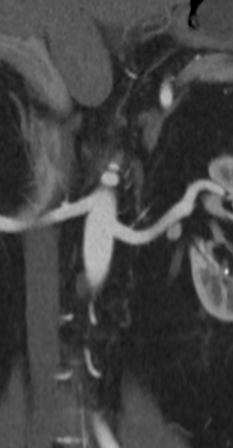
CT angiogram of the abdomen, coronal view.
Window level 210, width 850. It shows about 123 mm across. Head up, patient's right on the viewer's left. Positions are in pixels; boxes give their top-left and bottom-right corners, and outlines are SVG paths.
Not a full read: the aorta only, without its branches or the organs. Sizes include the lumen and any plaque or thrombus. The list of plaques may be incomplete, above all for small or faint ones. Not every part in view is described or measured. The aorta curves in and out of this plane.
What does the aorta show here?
Abdominal aorta outline M99 188H106L112 193L116 220L122 224V230L117 237L112 238L111 255L105 274L96 285H92L87 277L84 256L85 226L88 213L83 209H75V202L87 198Z: unremarkable, greatest width here about 16 mm.